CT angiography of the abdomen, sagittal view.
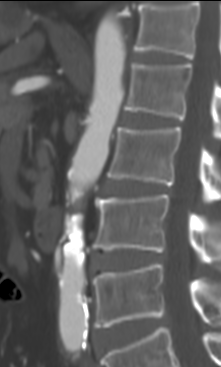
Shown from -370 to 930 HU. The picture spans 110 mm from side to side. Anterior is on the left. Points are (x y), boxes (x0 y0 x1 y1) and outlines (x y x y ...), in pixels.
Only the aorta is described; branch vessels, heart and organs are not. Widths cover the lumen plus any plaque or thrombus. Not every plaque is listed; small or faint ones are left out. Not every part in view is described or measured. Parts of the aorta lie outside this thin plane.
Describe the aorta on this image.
Aorta from the descending thoracic part to the abdominal part outline (118 1 130 1 134 27 113 136 94 188 84 195 87 214 79 221 86 251 84 349 60 334 60 306 53 304 63 266 57 245 67 226 68 210 62 208 68 158 77 151 93 97 97 23): single lumen, without aneurysm or stenosis, cut off-center by this plane. Patent lumen: (71 319); (104 105). Non-calcified plaque or thrombus: (88 190); (114 9); (126 25). Wall calcification: (70 173); (74 238); (85 308).